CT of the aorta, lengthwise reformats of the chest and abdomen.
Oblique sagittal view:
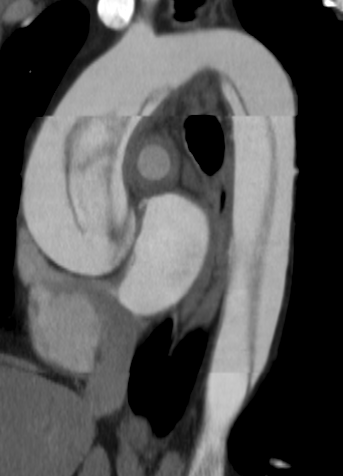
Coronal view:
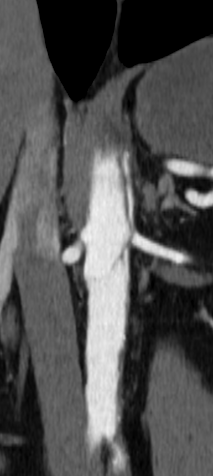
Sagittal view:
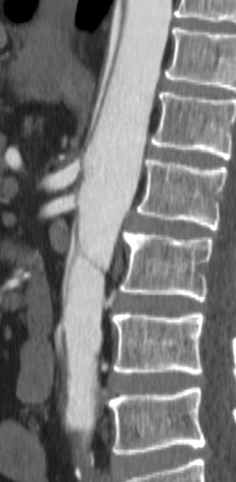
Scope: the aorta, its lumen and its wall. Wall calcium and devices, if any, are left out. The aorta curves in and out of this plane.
Impression:
Arterial phase. Diagnosis for the scan as a whole: untreated aortic dissection.